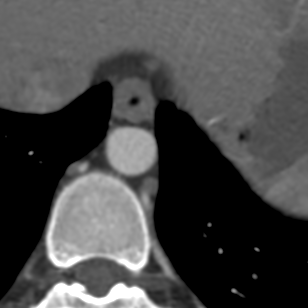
Transverse CT angiography image through the aorta.
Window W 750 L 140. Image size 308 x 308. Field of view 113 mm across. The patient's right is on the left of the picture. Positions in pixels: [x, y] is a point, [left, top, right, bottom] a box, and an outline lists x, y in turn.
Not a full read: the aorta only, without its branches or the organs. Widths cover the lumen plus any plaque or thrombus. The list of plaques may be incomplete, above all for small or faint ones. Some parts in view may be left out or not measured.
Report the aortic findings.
Aorta outline [117, 129, 138, 129, 153, 138, 155, 155, 141, 172, 125, 174, 110, 161, 108, 138]: normal, diameter about 17 mm.